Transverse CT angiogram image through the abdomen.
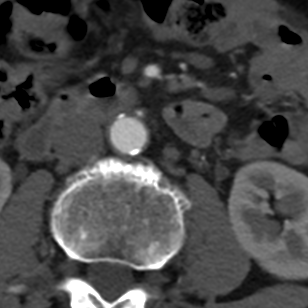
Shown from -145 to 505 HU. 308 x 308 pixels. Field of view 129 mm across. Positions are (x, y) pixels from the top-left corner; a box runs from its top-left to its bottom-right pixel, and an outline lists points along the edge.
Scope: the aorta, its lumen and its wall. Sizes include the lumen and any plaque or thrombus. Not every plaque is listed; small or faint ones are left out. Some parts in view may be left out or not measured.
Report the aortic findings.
Abdominal aorta (111, 117)-(148, 156): single lumen, without aneurysm or stenosis, about 16 mm across. Contrast-filled lumen: about 310 HU. Wall calcification: (135, 151), along the posterior wall.